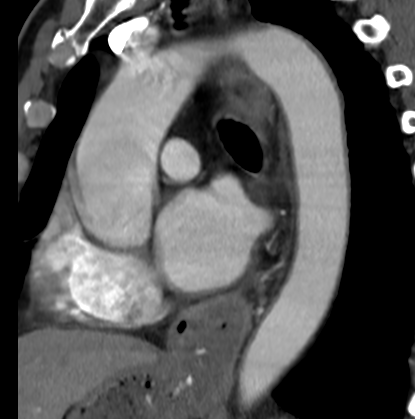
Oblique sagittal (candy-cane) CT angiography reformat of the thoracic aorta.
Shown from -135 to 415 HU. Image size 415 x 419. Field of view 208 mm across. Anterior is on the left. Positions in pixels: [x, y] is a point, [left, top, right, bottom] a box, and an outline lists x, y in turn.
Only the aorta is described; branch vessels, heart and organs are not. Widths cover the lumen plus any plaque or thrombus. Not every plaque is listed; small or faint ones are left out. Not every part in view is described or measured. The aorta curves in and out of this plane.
Aorta:
Aorta from the ascending part to the arch outline [202, 42, 206, 49, 211, 45, 216, 50, 220, 42, 225, 43, 225, 48, 203, 63, 201, 72, 166, 127, 156, 157, 156, 186, 151, 206, 78, 206, 81, 190, 76, 151, 79, 140, 95, 105, 117, 74, 124, 55, 138, 50, 174, 50, 182, 45, 200, 45]: wider than usual in the ascending part, greatest width here about 40 mm.
Aorta from the arch to the descending thoracic part outline [273, 27, 298, 35, 319, 50, 315, 53, 322, 55, 319, 61, 337, 94, 344, 133, 347, 221, 331, 296, 314, 331, 248, 406, 242, 398, 240, 373, 252, 338, 292, 274, 299, 249, 300, 202, 291, 132, 281, 100, 241, 54, 227, 51, 227, 40]: single lumen, without aneurysm or stenosis, greatest width here about 28 mm.
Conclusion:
Mild dilatation of the ascending aorta.